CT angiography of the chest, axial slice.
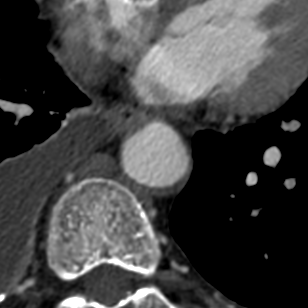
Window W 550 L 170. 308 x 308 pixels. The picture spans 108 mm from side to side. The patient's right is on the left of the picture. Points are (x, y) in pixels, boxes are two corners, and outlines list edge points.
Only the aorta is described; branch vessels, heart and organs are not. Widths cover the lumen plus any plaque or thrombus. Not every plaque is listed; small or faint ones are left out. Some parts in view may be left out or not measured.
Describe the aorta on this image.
Descending thoracic aorta: (118, 122)-(192, 195)
- finding: no aneurysm, dissection or stenosis
- size: 26 x 25 mm
- lumen: outline (154, 122) (170, 127) (186, 158) (184, 172) (170, 184) (162, 186) (138, 182) (124, 166) (126, 143), near 260 HU
- non-calcified wall material: outline (127, 176) (149, 187) (170, 185) (176, 179) (180, 183) (166, 193) (151, 195) (135, 189) (126, 180), on the posterior side; (185, 146), on the left side